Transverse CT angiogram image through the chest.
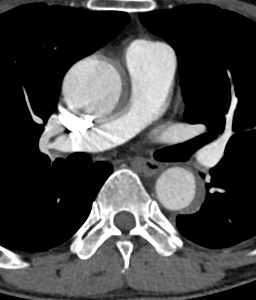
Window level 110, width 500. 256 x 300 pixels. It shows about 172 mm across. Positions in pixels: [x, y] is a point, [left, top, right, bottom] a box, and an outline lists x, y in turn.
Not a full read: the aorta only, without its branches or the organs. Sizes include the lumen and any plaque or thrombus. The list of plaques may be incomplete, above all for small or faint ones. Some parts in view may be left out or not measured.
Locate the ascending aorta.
[63, 57, 120, 118].
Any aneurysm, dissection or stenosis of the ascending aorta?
Wider than usual; no dissection or stenosis.
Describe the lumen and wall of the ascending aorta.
Patent lumen: near 240 HU.
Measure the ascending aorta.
42 x 39 mm.
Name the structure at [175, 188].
Patent lumen of the descending aorta.
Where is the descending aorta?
[156, 166, 204, 214].
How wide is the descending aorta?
About 32 mm across.
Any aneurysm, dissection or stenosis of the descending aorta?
Wider than usual; no dissection or stenosis.
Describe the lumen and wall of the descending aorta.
Patent lumen: outline [176, 167, 191, 173, 195, 186, 193, 197, 186, 206, 178, 209, 171, 209, 166, 207, 158, 198, 156, 185, 158, 179, 165, 171], about 220 HU. Non-calcified wall material: outline [184, 167, 190, 168, 198, 174, 202, 180, 204, 192, 202, 200, 196, 208, 190, 212, 178, 214, 169, 211, 186, 207, 195, 194, 196, 186, 194, 176, 191, 172, 184, 169], along the left wall, near 50 HU.